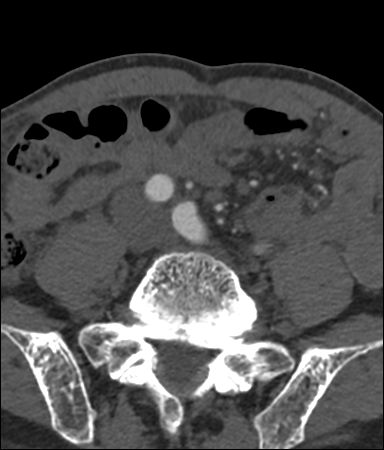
CT angiography of the lower abdomen, axial slice.
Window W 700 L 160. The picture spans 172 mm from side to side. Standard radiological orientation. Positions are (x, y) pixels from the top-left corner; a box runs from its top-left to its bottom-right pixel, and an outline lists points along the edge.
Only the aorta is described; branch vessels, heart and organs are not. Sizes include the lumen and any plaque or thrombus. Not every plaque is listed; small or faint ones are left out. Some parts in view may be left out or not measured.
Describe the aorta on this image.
Right iliac artery: (146, 176)-(171, 200)
- finding: single lumen, without aneurysm or stenosis
- size: diameter about 12 mm
- patent lumen: about 270 HU
Left iliac artery: (173, 203)-(198, 236)
- finding: no aneurysm, dissection or stenosis
- size: about 11 mm wide, cut at a slant